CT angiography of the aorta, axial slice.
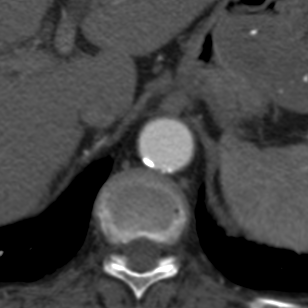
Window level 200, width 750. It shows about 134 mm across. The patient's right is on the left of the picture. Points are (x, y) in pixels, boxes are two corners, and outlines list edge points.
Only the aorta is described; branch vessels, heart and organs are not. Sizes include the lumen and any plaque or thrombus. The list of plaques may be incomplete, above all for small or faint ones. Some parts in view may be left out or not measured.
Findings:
Aorta outline (158, 119) (170, 119) (180, 123) (190, 136) (189, 157) (172, 172) (158, 172) (142, 160) (142, 132): single lumen, without aneurysm or stenosis, measuring 24 by 22 mm. Calcified plaque: (148, 162), along the right posterior wall.
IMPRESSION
No aneurysm, dissection or stenosis here. Atherosclerosis, with calcified plaque.